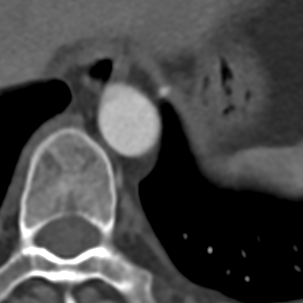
Axial CT angiogram image of the aorta.
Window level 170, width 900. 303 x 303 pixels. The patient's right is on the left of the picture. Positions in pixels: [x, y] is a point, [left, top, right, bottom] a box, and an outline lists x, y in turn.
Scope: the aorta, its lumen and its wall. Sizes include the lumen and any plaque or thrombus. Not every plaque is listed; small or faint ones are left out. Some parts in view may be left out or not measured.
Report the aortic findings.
[{"segment": "aorta", "location": "outline [122, 92, 141, 96, 153, 113, 155, 130, 151, 141, 137, 153, 125, 153, 115, 148, 101, 129, 104, 106]", "finding": "not aneurysmal, dissected or narrowed"}]